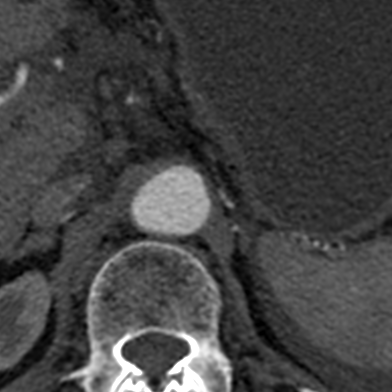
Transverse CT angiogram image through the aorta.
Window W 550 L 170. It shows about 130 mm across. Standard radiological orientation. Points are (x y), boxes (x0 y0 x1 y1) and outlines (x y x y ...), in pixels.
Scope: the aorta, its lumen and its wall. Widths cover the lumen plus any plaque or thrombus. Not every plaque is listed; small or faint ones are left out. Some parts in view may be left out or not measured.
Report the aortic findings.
Aorta: outline (172 168 188 168 195 172 205 189 207 213 190 232 152 230 141 225 133 213 133 203 141 189)
- finding: single lumen, without aneurysm or stenosis
- size: measuring 25 by 21 mm